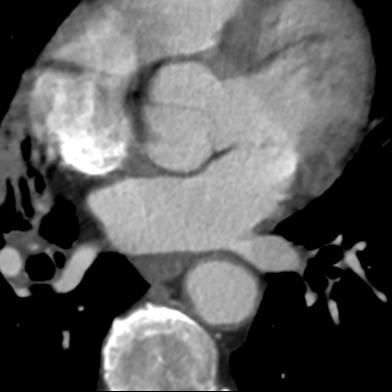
CT angiogram of the chest, axial slice.
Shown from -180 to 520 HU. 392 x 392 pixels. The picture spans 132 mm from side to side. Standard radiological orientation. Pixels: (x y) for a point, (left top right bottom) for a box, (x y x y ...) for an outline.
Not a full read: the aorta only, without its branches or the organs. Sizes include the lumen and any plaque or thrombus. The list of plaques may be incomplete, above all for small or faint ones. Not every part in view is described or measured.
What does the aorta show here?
[{"segment": "descending thoracic aorta", "location": "(188 263 254 321)", "finding": "single lumen, without aneurysm or stenosis", "size": "measuring 23 by 20 mm"}]